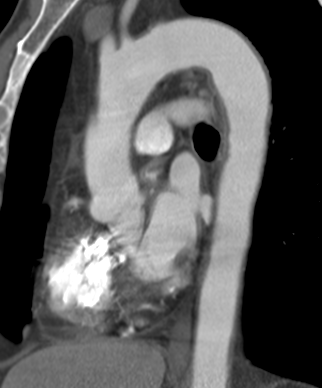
Oblique sagittal (candy-cane) CT angiography reformat of the thoracic aorta.
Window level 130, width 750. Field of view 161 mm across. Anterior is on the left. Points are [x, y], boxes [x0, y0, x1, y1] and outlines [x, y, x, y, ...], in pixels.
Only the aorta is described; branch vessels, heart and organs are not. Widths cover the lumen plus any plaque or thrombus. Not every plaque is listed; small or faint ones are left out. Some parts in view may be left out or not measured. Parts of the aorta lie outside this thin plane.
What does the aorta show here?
Aorta from the ascending part to the diaphragm outline [176, 20, 205, 20, 235, 32, 267, 83, 264, 146, 238, 267, 224, 387, 192, 387, 202, 287, 230, 149, 228, 111, 212, 72, 203, 65, 178, 67, 153, 84, 129, 129, 127, 165, 134, 183, 90, 183, 85, 168, 85, 139, 100, 107, 101, 49, 139, 40]: single lumen, without aneurysm or stenosis, up to about 28 mm wide on this picture.